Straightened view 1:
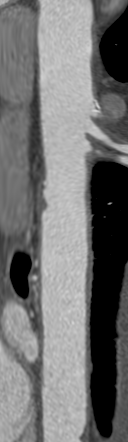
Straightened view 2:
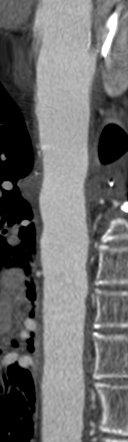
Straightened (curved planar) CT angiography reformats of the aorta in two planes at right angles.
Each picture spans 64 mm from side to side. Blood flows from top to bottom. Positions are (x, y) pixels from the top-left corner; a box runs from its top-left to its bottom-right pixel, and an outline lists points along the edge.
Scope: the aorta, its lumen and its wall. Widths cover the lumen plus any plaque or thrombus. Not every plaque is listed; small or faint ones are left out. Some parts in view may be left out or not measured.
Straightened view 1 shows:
Aorta from the ascending part to the descending thoracic part (37, 0)-(100, 441): single lumen, without aneurysm or stenosis, greatest width here about 26 mm.
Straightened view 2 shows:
Aorta from the ascending part to the descending thoracic part (34, 0)-(96, 441): no aneurysm, dissection or stenosis, up to about 29 mm wide on this picture. Non-calcified wall material: (83, 438).
Summary:
No aneurysm, dissection or stenosis here. Atherosclerosis, with non-calcified plaque or thrombus.